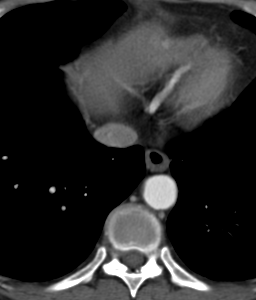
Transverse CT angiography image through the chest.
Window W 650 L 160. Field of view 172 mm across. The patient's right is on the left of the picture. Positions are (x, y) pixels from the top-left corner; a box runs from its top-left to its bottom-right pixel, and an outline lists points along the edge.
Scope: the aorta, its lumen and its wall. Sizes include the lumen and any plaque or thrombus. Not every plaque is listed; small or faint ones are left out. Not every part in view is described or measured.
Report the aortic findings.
Descending aorta (140, 175)-(175, 208): not aneurysmal, dissected or narrowed, about 24 mm across. Lumen: about 360 HU.